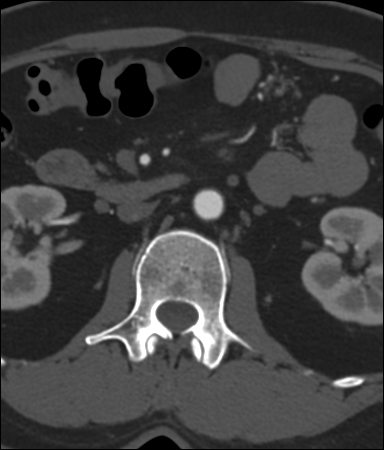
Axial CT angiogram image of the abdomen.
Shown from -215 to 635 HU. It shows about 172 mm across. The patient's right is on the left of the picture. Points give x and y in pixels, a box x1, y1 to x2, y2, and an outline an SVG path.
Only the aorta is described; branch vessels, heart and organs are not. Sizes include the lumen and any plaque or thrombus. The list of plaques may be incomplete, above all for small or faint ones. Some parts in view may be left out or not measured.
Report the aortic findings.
Abdominal aorta outline M205 188L218 189L224 195L225 208L215 218H203L194 208L195 197Z: not aneurysmal, dissected or narrowed, about 14 mm across.